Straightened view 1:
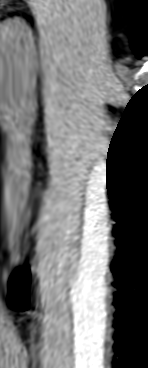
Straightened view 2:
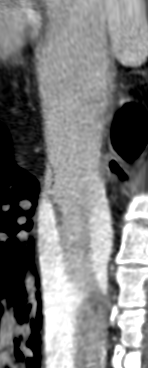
CT angiography: the aorta straightened along its center line, two perpendicular views.
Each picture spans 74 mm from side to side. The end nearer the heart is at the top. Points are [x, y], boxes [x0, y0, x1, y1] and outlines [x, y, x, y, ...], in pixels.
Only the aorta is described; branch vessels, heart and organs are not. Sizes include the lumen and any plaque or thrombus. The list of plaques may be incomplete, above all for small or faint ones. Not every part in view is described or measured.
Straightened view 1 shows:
Aorta from the arch to the descending thoracic part [35, 145, 115, 367]: dissection, up to about 36 mm wide on this picture. True lumen: [63, 200], near 160 HU. False lumen: outline [97, 159, 105, 161, 104, 202, 110, 227, 107, 235, 108, 270, 105, 273, 108, 292, 105, 298, 104, 367, 76, 367, 72, 356, 76, 318, 71, 311, 67, 286, 71, 280, 69, 276, 80, 271, 74, 261, 78, 254, 75, 250, 81, 245, 86, 184], about 290 HU. Non-calcified wall material: [107, 351].
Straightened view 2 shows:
Aorta from the arch to the descending thoracic part [37, 130, 112, 367]: dissection, with two lumens, greatest width here about 36 mm. True lumen: [74, 179]. False lumen: [64, 294]; [102, 354]. Non-calcified wall material: [97, 301].
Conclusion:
Dissection of the aortic arch and descending aorta.